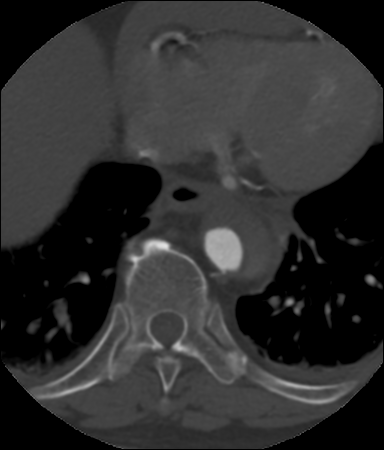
Transverse CT angiogram image through the chest.
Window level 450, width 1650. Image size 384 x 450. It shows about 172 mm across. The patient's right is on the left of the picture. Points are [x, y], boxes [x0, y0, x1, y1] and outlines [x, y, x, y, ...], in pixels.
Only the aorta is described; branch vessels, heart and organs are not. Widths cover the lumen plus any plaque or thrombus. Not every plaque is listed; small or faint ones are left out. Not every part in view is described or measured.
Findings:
Descending aorta [201, 203, 275, 281]: dissected, with a true and a false lumen, measuring 36 by 33 mm. True lumen: outline [213, 228, 230, 228, 239, 237, 242, 258, 236, 270, 222, 272, 209, 259, 204, 249, 204, 236], on the right posterior side. False lumen: [255, 233], about 60 HU.
Impression:
Dissection of the descending aorta.